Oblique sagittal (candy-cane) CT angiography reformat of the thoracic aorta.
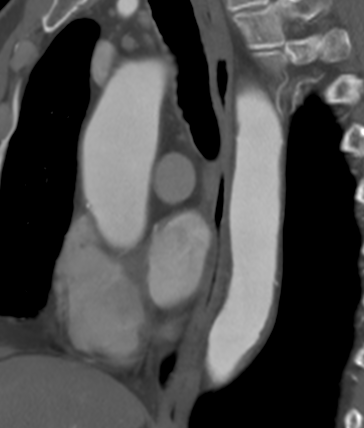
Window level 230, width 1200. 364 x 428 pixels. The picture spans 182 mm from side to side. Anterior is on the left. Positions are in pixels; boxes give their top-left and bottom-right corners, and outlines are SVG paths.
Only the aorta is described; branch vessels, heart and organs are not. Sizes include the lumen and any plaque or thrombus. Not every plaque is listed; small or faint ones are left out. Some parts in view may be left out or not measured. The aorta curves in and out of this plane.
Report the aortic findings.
Ascending aorta x1=82 y1=64 x2=162 y2=234: borderline calibre; not dissected or narrowed, up to about 35 mm wide on this picture.
Descending aorta outline M246 95L261 98L277 120L280 144L274 268L270 300L261 328L226 375L218 378L209 363V347L211 332L227 308L232 289L235 262L231 205L242 125L238 103Z: single lumen, without aneurysm or stenosis, greatest width here about 24 mm.